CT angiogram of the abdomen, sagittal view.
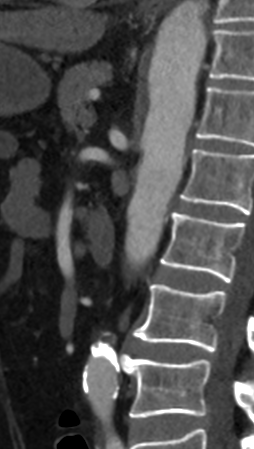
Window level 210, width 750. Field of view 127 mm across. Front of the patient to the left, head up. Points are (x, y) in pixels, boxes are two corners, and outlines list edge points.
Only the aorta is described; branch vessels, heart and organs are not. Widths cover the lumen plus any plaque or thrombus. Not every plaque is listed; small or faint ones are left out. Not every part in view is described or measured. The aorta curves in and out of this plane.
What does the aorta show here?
Aorta from the descending thoracic part to the abdominal part outline (183, 3) (206, 5) (198, 17) (208, 20) (202, 23) (210, 38) (184, 135) (182, 156) (188, 159) (148, 264) (139, 278) (131, 278) (121, 257) (128, 250) (129, 206) (144, 157) (149, 70) (160, 22): single lumen, without aneurysm or stenosis, up to about 24 mm wide on this picture. Non-calcified plaque or thrombus: (133, 270).
Abdominal aorta (82, 335)-(121, 416): no aneurysm, dissection or stenosis, greatest width here about 18 mm. Patent lumen: outline (97, 356) (107, 358) (116, 375) (117, 385) (110, 391) (112, 393) (111, 404) (107, 416) (98, 414) (89, 395) (91, 385) (88, 381) (91, 372) (87, 364) (90, 359) (96, 361). Non-calcified plaque or thrombus: (105, 338), about 30 HU. Calcified plaque: (85, 387); (109, 352); (115, 395).